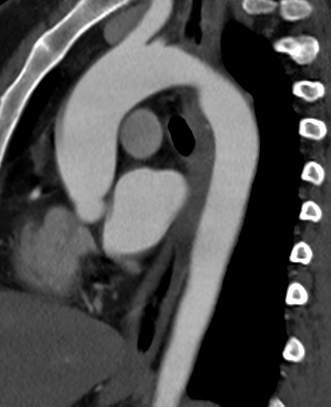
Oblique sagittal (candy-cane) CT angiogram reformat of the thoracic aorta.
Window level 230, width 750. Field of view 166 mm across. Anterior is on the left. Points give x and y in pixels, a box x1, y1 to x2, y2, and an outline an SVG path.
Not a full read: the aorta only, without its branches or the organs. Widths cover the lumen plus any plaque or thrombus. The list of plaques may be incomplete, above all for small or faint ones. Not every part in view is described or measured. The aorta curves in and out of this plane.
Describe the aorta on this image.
Aorta from the ascending part to the descending thoracic part outline M133 29L151 32L149 43L176 47L222 77L239 92L255 125L256 158L239 223L175 406L154 405L216 158L200 90L194 83H172L123 114L103 211L77 210L57 160L64 112L80 79Z: single lumen, without aneurysm or stenosis, greatest width here about 29 mm.